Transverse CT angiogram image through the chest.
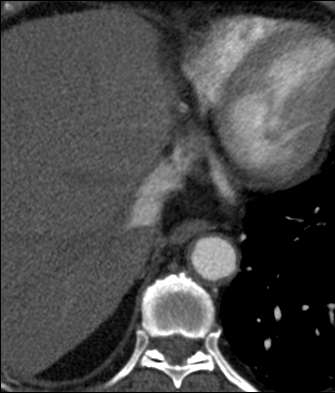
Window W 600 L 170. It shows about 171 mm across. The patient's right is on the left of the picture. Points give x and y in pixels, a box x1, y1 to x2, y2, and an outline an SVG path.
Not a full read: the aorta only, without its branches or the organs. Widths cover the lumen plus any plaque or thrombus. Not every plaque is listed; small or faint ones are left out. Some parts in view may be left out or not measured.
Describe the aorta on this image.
Descending aorta: x1=187 y1=232 x2=239 y2=283
- finding: not aneurysmal, dissected or narrowed
- size: 27 x 27 mm
- contrast-filled lumen: outline M210 237L225 241L235 256L233 261L235 267L228 274L215 279L203 277L191 258L198 241Z, about 290 HU
- non-calcified plaque or thrombus: (x=223, y=236), nearly circumferential